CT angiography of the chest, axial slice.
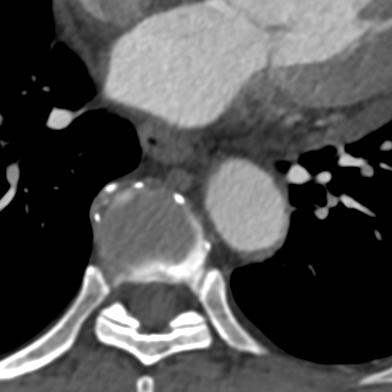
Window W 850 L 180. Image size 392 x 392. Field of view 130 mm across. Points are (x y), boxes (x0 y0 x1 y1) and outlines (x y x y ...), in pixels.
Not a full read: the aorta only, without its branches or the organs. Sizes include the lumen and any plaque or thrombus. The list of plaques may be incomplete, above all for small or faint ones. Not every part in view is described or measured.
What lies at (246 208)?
Lumen of the descending aorta.
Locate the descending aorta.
(208 161 283 259).
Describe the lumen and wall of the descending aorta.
Lumen: near 310 HU. Non-calcified wall material: outline (274 242 278 242 279 247 263 259 247 259 240 255 241 250 259 250), on the posterior side, near 90 HU.
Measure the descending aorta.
About 23 mm wide, cut at a slant.
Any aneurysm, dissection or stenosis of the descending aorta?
Not aneurysmal, dissected or narrowed.